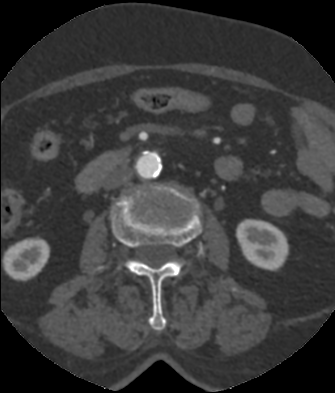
CT angiogram of the abdomen, axial slice.
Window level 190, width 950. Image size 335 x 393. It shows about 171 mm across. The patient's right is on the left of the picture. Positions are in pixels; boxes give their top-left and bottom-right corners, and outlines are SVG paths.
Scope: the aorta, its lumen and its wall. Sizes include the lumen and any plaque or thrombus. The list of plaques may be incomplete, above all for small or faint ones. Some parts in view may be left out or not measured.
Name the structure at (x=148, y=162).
Contrast-filled lumen of the abdominal aorta.
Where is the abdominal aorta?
Outline M147 149H158L163 154V168L155 177H143L136 168V161Z.
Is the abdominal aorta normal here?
Single lumen, without aneurysm or stenosis.
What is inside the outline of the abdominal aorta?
Contrast-filled lumen: (x=148, y=162). Calcified plaque: (x=156, y=173), on the left posterior side.
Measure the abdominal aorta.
16 x 13 mm.